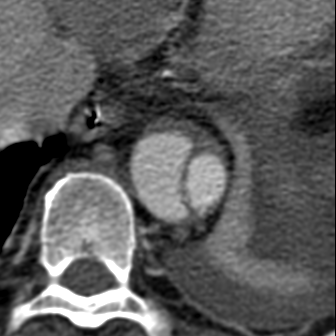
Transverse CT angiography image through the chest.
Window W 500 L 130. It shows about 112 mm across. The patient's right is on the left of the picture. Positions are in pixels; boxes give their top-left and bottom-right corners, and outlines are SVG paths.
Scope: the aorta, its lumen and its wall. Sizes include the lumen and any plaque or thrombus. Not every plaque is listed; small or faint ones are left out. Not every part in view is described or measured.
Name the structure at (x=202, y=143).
Non-calcified wall material in the descending thoracic aorta.
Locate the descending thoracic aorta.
x1=130 y1=123 x2=224 y2=217.
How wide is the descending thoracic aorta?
Diameter about 31 mm.
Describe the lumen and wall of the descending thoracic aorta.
True lumen: outline M202 155H213L224 172L220 194L204 208L191 204L195 196L185 186L191 162Z, on the left side. False lumen: (x=156, y=180), along the right wall, near 190 HU. Non-calcified wall material: (x=190, y=209), on the posterior side; (x=202, y=143), on the left anterior side.
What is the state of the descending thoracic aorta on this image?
Dissection.